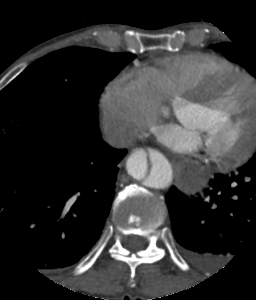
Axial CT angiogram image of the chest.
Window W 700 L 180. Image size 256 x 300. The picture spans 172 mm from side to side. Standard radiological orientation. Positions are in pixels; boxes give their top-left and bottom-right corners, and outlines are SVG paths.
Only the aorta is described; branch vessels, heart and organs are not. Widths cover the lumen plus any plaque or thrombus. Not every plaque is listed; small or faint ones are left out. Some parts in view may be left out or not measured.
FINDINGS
Descending thoracic aorta x1=127 y1=150 x2=171 y2=187: dissection, with two lumens, about 24 mm wide, cut at a slant. True lumen: (x=137, y=165), on the right side, near 340 HU. False lumen: outline M153 151L160 153L170 165L171 179L163 187H153L143 183L144 179L150 174L152 166L150 156Z, on the left side, near 320 HU.
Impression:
Dissection of the descending thoracic aorta.